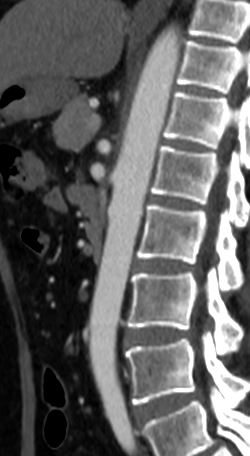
Sagittal CT angiography reformat of the abdominal aorta.
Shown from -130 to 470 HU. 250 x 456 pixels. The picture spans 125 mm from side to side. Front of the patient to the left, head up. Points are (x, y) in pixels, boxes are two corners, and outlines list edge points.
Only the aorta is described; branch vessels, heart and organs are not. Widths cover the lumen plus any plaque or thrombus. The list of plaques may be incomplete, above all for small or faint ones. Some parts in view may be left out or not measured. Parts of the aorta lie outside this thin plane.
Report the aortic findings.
Aorta from the diaphragm to the abdominal part: outline (164, 36) (178, 37) (174, 40) (178, 55) (114, 327) (114, 380) (123, 399) (124, 413) (108, 413) (98, 392) (100, 387) (89, 357) (94, 294) (110, 227) (112, 175) (124, 153) (130, 114) (146, 64)
- finding: normal
- size: up to about 17 mm wide on this picture